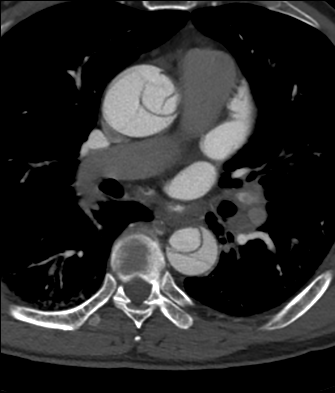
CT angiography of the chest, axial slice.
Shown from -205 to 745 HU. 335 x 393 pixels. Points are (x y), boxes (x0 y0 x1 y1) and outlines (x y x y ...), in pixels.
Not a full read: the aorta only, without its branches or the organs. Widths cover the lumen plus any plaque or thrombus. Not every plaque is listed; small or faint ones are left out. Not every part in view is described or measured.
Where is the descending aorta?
(166 227 218 274).
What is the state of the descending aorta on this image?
Dissected, with a true and a false lumen.
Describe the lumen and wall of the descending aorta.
True lumen: outline (185 228 197 228 197 244 188 251 174 249 169 257 166 257 166 247 170 247 170 236 174 232), on the right anterior side. False lumen: (195 262), on the left posterior side, about 390 HU.